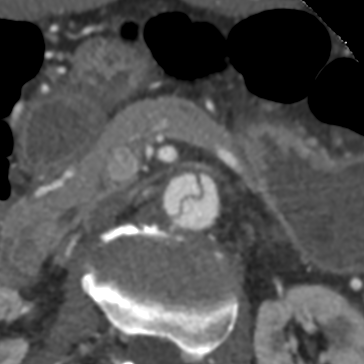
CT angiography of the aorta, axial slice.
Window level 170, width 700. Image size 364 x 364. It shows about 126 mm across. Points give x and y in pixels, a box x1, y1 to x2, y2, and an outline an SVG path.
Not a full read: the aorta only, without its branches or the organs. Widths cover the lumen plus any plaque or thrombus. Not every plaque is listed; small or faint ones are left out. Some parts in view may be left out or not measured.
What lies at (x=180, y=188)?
True lumen of the aorta.
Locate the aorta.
Outline M181 175L207 177L215 186L217 214L201 228L177 224L163 205L169 183Z.
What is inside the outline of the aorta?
True lumen: outline M181 175H193L199 192L185 195L178 202L176 212L170 215L164 205L165 191L169 183Z, on the right anterior side. False lumen: (x=198, y=214), along the left posterior wall, near 340 HU.
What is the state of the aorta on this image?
Dissected, with a true and a false lumen.
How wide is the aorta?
20 x 18 mm.